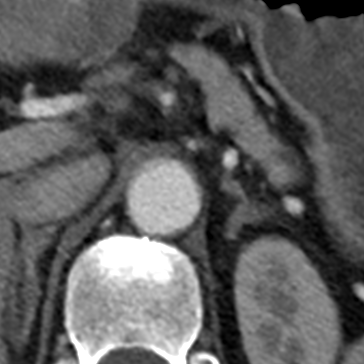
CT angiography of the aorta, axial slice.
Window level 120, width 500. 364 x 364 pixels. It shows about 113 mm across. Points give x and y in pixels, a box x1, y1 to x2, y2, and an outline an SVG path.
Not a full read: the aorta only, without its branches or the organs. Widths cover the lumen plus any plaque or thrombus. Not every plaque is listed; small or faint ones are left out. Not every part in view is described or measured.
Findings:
Aorta outline M157 166L180 168L190 177L196 192V210L190 219L166 232L144 230L131 208L133 184L142 173Z: no aneurysm, dissection or stenosis, diameter about 21 mm. Lumen: about 240 HU.
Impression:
No aneurysm, dissection or stenosis here.